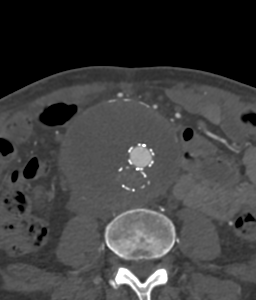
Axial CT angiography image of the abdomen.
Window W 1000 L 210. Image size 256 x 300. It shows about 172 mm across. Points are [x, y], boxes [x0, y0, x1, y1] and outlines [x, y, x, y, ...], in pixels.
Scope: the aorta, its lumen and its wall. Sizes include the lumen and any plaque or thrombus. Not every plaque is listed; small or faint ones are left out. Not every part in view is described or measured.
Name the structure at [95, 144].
Non-calcified plaque or thrombus in the abdominal aorta.
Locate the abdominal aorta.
Outline [120, 98, 137, 100, 146, 104, 157, 110, 169, 121, 177, 133, 179, 142, 179, 163, 171, 182, 157, 196, 122, 209, 104, 209, 87, 202, 70, 185, 63, 168, 63, 143, 66, 128, 80, 113, 94, 104, 100, 103, 104, 99, 117, 100].
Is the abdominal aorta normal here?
Aneurysmal.
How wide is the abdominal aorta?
About 77 mm across.
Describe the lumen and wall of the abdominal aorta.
Contrast-filled lumen: outline [137, 146, 145, 147, 145, 149, 148, 150, 148, 154, 151, 155, 151, 157, 147, 158, 143, 167, 141, 165, 132, 164, 129, 159, 129, 152, 132, 148], on the left side. Non-calcified plaque or thrombus: [95, 144], around most of the circumference, near 30 HU. A stent is in place; its struts show as bright spots around the lumen.